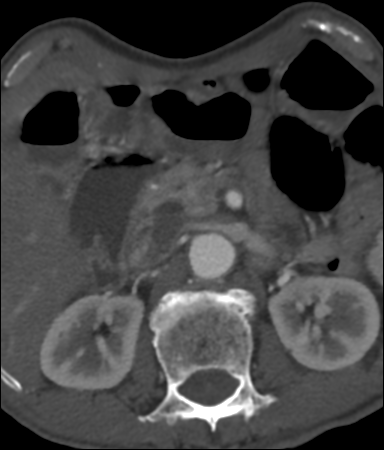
Transverse CT angiography image through the abdomen.
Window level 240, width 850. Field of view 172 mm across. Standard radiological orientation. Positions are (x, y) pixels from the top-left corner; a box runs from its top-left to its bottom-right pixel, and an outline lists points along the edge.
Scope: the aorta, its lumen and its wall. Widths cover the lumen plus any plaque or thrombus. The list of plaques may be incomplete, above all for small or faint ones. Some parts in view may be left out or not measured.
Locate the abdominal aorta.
(191, 234)-(233, 278).
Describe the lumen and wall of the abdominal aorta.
Lumen: near 340 HU.
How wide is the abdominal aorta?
Measuring 20 by 19 mm.
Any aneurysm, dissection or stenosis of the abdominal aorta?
Single lumen, without aneurysm or stenosis.